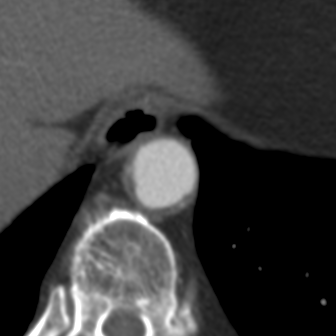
CT angiogram of the chest, axial slice.
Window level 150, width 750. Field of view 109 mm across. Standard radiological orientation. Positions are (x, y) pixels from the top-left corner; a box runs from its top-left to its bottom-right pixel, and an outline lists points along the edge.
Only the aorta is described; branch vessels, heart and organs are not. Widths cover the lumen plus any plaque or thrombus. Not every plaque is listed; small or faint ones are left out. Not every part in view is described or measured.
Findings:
Descending thoracic aorta outline (160, 139) (179, 143) (190, 154) (196, 175) (194, 198) (168, 217) (156, 217) (143, 210) (122, 185) (126, 158) (141, 145): not aneurysmal, dissected or narrowed, about 24 mm across. Contrast-filled lumen: (164, 172), about 320 HU. Non-calcified wall material: outline (130, 155) (134, 156) (135, 197) (122, 185) (124, 163), along the right wall; outline (178, 202) (182, 207) (168, 217) (156, 217) (146, 211) (147, 207) (165, 207), on the posterior side.
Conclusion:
No aneurysm, dissection or stenosis here. Atherosclerosis, with non-calcified plaque or thrombus.